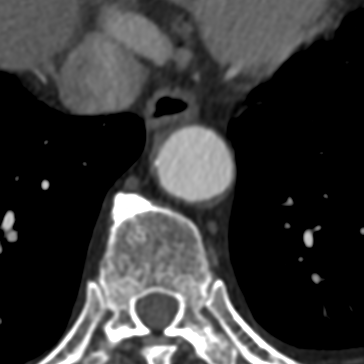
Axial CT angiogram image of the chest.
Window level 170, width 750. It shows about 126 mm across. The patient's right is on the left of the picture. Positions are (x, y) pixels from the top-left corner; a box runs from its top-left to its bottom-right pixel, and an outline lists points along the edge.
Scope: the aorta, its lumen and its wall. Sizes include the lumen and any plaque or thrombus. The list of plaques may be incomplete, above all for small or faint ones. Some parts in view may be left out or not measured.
Findings:
Descending thoracic aorta (150, 125)-(232, 206): single lumen, without aneurysm or stenosis, about 28 mm across. Non-calcified plaque or thrombus: outline (170, 127) (174, 132) (164, 141) (156, 156) (151, 157) (154, 141), on the right anterior side.
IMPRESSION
No aneurysm, dissection or stenosis here. Non-calcified plaque or thrombus.